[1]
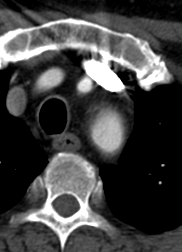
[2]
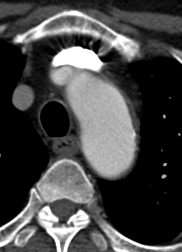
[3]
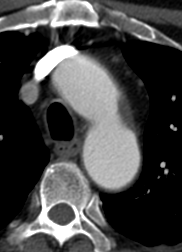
Consecutive axial CT angiogram images running from head to feet.
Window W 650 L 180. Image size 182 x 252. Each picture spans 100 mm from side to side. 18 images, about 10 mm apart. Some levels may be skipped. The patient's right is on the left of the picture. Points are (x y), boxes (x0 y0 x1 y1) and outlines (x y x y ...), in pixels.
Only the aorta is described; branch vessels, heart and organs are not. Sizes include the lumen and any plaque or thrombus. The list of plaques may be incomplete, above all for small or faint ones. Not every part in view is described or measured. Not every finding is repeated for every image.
Image 3. Aortic arch outline (74 54 80 54 90 59 116 87 116 115 119 124 134 135 139 153 138 166 133 176 125 184 118 187 101 185 86 169 84 147 93 123 71 105 53 78 59 63): not aneurysmal, dissected or narrowed, cut lengthwise, about 29 mm wide.
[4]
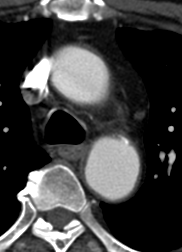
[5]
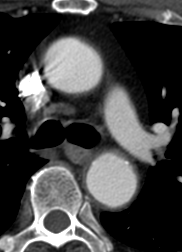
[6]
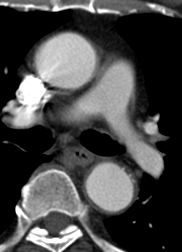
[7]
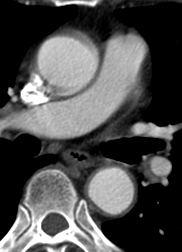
Image 6. Ascending aorta outline (65 33 71 33 82 38 95 55 94 67 90 75 79 86 65 87 46 84 36 76 36 55 40 48 50 39): no aneurysm, dissection or stenosis, diameter about 32 mm. Descending thoracic aorta outline (102 159 120 160 128 166 135 176 135 198 118 213 100 212 85 196 85 174 94 163): not aneurysmal, dissected or narrowed, diameter about 30 mm. Patent lumen: (109 187). Non-calcified plaque or thrombus: (101 210), on the right posterior side; (121 165), along the anterior wall.
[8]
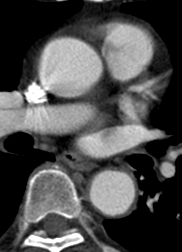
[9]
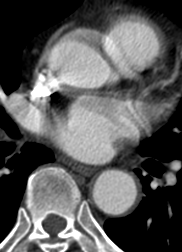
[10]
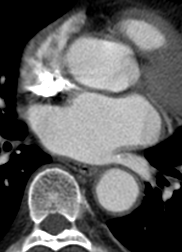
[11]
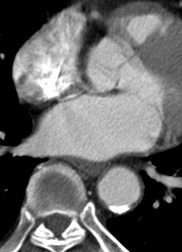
Image 11. Descending thoracic aorta outline (113 164 131 166 140 175 142 181 140 199 124 213 112 212 98 199 96 193 98 175 107 166): no aneurysm, dissection or stenosis, about 27 mm across. Patent lumen: (119 187). Non-calcified plaque or thrombus: (110 167), on the right anterior side. Wall calcification: (121 209), on the posterior side.
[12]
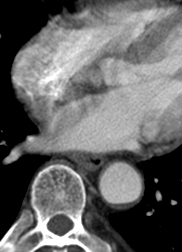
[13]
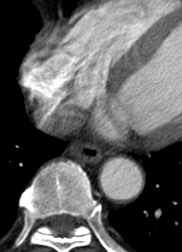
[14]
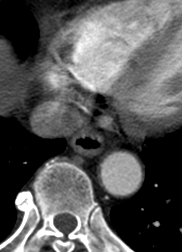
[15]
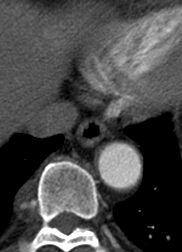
Image 13. Descending thoracic aorta outline (116 156 125 156 134 160 140 166 144 175 144 184 140 193 131 201 125 203 110 201 103 196 97 185 97 175 101 166 107 160): single lumen, without aneurysm or stenosis, measuring 26 by 26 mm. Patent lumen: (121 179). Non-calcified plaque or thrombus: (116 201), along the right posterior wall.
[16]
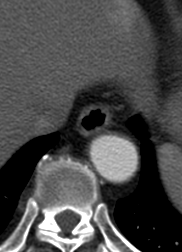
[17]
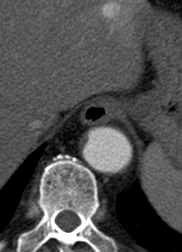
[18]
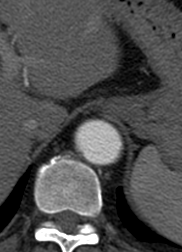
Image 18. Aorta outline (92 120 106 121 118 133 119 149 110 162 89 163 82 159 76 150 75 137 79 128): no aneurysm, dissection or stenosis, about 25 mm across. Non-calcified plaque or thrombus: (81 154), on the right posterior side.
IMPRESSION
Mild dilatation of the descending thoracic aorta, seen from images 4 to 5. No dissection or stenosis on these images. Atherosclerosis, with calcified and non-calcified wall material.